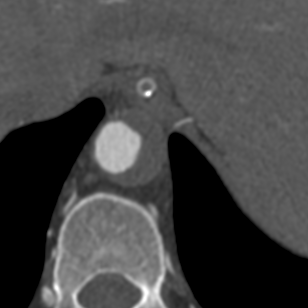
CT angiogram of the aorta, axial slice.
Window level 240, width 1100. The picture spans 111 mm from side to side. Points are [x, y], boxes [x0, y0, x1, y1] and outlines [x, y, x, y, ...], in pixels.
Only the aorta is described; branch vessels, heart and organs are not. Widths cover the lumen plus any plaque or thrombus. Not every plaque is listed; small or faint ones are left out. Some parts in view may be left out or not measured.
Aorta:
Aorta [95, 111, 167, 184]: dissection, 27 x 26 mm. True lumen: [117, 147], along the right wall, about 480 HU. False lumen: [152, 154], along the left wall, near 50 HU.
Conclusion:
Dissection of the aorta.